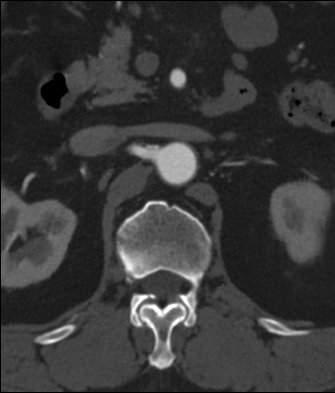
CT angiogram of the abdomen, axial slice.
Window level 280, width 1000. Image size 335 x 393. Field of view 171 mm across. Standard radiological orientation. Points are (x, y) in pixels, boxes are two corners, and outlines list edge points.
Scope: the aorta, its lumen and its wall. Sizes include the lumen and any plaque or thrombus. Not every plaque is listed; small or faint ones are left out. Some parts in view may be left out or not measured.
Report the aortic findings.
Abdominal aorta (153, 143)-(195, 184): no aneurysm, dissection or stenosis, diameter about 22 mm.